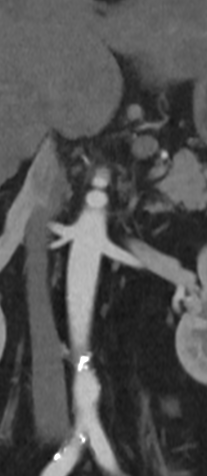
CT angiography of the abdomen, coronal view.
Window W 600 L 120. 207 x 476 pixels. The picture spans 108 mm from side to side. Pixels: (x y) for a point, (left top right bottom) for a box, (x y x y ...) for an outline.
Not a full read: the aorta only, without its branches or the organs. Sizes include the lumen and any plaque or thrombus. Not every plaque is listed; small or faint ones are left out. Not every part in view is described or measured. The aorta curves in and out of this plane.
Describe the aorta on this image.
Abdominal aorta: (66 210 104 343)
- finding: not aneurysmal, dissected or narrowed
- size: up to about 16 mm wide on this picture
Abdominal aorta: (76 354 99 430)
- finding: no aneurysm, dissection or stenosis
- size: only partly in this plane
- calcified plaque: (83 359)